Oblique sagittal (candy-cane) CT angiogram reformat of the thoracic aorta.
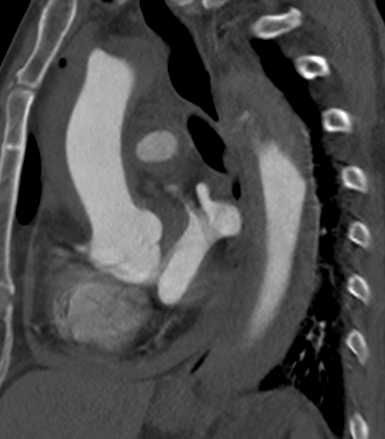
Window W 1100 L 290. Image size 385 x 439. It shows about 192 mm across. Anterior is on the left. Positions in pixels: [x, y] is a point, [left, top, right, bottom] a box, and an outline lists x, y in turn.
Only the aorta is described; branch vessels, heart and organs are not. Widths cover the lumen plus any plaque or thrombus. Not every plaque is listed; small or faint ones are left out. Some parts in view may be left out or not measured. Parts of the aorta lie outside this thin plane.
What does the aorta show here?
Aorta from the ascending part to the arch: outline [124, 36, 162, 46, 165, 55, 158, 62, 166, 78, 155, 90, 127, 99, 128, 113, 123, 116, 120, 134, 127, 190, 89, 222, 68, 167, 41, 163, 38, 131, 45, 122, 45, 101, 72, 65, 70, 56, 79, 42]
- finding: non-enhancing wall thickening beside a narrowed lumen
- size: cut off-center by this plane
- patent lumen: [95, 144]
- wall thickening: outline [93, 39, 97, 42, 88, 47, 86, 72, 64, 129, 65, 160, 60, 165, 45, 165, 36, 147, 42, 140, 38, 131, 45, 122, 45, 101, 55, 90, 65, 69, 72, 65, 70, 57, 79, 42]; outline [124, 36, 140, 39, 148, 46, 151, 44, 163, 47, 164, 55, 158, 62, 163, 67, 161, 72, 166, 78, 163, 83, 157, 84, 155, 90, 145, 90, 138, 95, 132, 94, 132, 87, 136, 82, 132, 64, 117, 58, 106, 45, 110, 39, 121, 39]
Descending thoracic aorta: [203, 71, 317, 399]
- finding: non-enhancing thickening of the wall that narrows the lumen
- size: greatest width here about 29 mm
- patent lumen: outline [272, 142, 292, 160, 306, 185, 286, 286, 278, 304, 271, 312, 273, 314, 271, 319, 264, 321, 262, 328, 255, 329, 252, 320, 258, 305, 267, 262, 265, 242, 267, 214, 264, 207, 257, 150, 261, 145], near 460 HU
- wall thickening: [226, 372]; [247, 97]; [252, 298]